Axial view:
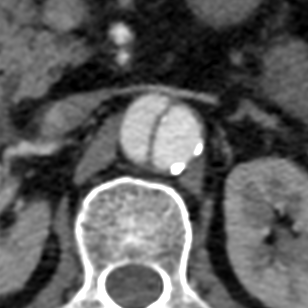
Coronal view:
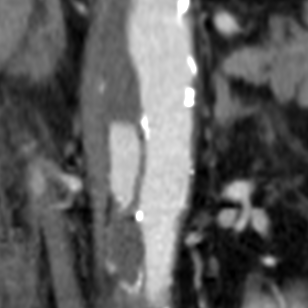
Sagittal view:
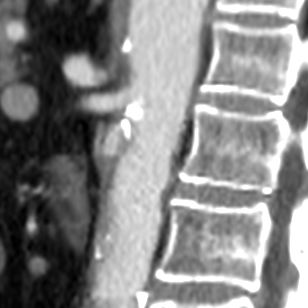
Enlarged CT angiography views of one spot on the aorta in three planes.
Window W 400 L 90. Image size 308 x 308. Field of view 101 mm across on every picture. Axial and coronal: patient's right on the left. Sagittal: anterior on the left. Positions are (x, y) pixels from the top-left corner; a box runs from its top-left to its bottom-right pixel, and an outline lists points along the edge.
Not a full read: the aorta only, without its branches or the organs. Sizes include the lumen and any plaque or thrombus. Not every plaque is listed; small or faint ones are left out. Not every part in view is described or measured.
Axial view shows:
Abdominal aorta outline (146, 95) (166, 97) (171, 103) (186, 107) (201, 126) (205, 136) (203, 151) (180, 172) (147, 168) (124, 149) (122, 128) (130, 107): dissection, 28 x 24 mm. True lumen: (178, 133), along the left wall, about 220 HU. False lumen: (138, 127), on the right anterior side, near 200 HU. Non-calcified wall material: (148, 164), on the right posterior side. Calcified plaque: (177, 168), along the left posterior wall; (198, 150), along the left wall.
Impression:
Dissection of the abdominal aorta. Calcified plaque.